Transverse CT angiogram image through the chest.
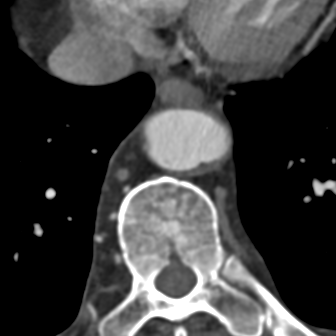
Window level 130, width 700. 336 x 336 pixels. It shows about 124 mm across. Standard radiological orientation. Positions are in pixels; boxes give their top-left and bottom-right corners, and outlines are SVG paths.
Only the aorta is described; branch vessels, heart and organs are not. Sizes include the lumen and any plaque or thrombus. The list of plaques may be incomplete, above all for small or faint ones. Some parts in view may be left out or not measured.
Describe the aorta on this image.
[{"segment": "descending aorta", "location": "x1=147 y1=106 x2=232 y2=176", "finding": "single lumen, without aneurysm or stenosis", "size": "short axis about 26 mm (oblique cut)", "lumen": "outline M169 110H192L210 117L225 134L223 152L212 160H200L188 169H171L159 164L151 154L147 125L157 115Z", "non-calcified plaque or thrombus": "outline M193 106L215 110L232 132V150L228 160L215 173L206 176H187L181 171L192 168L200 161H212L219 157L226 148V134L210 116L193 111Z, along the left wall"}]